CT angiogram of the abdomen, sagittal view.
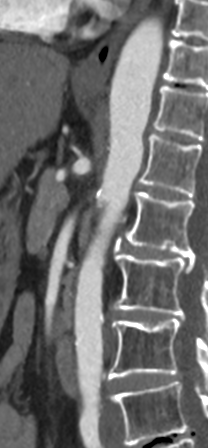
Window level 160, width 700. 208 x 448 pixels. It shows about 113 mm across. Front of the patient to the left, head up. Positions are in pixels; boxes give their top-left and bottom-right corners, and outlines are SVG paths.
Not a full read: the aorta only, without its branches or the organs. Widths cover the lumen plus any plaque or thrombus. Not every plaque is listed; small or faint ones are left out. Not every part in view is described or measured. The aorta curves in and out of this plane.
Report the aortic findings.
Aorta from the descending thoracic part to the abdominal part: outline M151 20L166 21L158 22L162 48L141 136V164L121 219L112 228L101 265V412L98 425H80L84 404L77 370L75 300L79 272L104 212L96 193L110 153L112 80L124 45L142 22Z
- finding: single lumen, without aneurysm or stenosis
- size: up to about 22 mm wide on this picture
- calcified plaque: (x=98, y=193)